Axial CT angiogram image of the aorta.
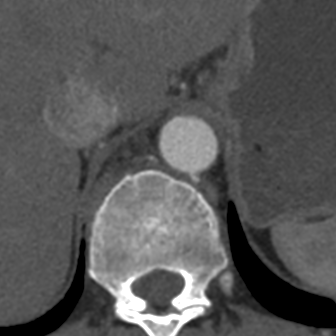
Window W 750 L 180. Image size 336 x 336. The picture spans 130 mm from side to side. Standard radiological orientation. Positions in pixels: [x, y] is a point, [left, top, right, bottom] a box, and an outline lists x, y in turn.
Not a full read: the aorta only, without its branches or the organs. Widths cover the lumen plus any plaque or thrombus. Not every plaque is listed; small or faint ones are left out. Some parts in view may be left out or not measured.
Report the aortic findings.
Aorta: outline [175, 117, 200, 119, 209, 126, 216, 138, 214, 159, 196, 173, 174, 168, 159, 148, 163, 127]
- finding: unremarkable
- size: 23 x 21 mm